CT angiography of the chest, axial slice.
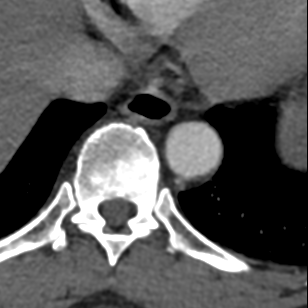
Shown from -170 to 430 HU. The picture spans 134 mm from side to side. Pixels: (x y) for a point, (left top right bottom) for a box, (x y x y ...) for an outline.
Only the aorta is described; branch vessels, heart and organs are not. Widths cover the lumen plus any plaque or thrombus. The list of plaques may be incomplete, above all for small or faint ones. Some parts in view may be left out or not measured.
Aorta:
Descending aorta (168 124 218 180): not aneurysmal, dissected or narrowed, 25 x 22 mm. Lumen: about 240 HU. Non-calcified wall material: (200 176), on the posterior side, near 40 HU.
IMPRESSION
No aneurysm, dissection or stenosis here. Atherosclerosis, with non-calcified plaque or thrombus.